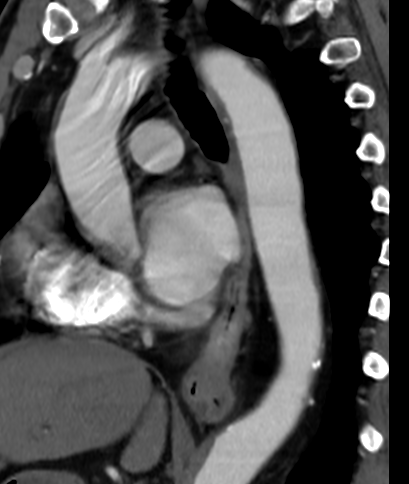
Oblique sagittal (candy-cane) CT angiography reformat of the thoracic aorta.
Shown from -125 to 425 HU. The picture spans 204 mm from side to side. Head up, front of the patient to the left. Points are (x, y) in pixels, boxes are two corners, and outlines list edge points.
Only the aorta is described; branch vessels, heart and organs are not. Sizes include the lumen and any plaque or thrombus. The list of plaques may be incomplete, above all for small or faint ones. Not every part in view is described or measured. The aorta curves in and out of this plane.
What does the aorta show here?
Aorta from the ascending part to the arch (55, 56)-(150, 167): single lumen, without aneurysm or stenosis, up to about 30 mm wide on this picture.
Aorta from the descending thoracic part to the diaphragm outline (220, 51) (242, 60) (245, 68) (269, 86) (289, 128) (320, 326) (318, 370) (309, 374) (298, 414) (246, 483) (194, 483) (216, 438) (252, 414) (247, 411) (267, 397) (285, 363) (284, 339) (253, 232) (233, 121) (204, 71) (204, 56): not aneurysmal, dissected or narrowed, up to about 27 mm wide on this picture. Wall calcification: (314, 365).